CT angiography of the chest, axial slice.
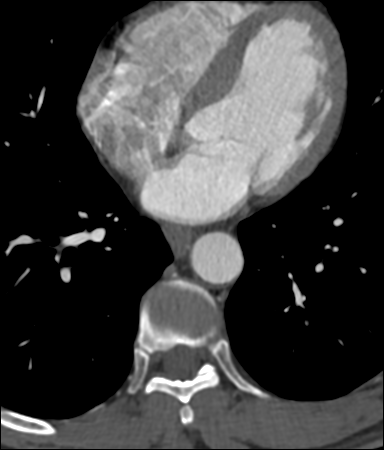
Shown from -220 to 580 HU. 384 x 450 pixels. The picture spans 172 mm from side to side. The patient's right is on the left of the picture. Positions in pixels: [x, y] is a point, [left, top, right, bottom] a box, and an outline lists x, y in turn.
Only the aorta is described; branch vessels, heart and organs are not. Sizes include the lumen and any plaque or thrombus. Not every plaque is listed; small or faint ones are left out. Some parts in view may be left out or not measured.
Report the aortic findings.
[{"segment": "descending aorta", "location": "outline [214, 233, 229, 236, 237, 244, 242, 258, 239, 272, 228, 281, 211, 282, 204, 279, 192, 264, 195, 243, 202, 236]", "finding": "single lumen, without aneurysm or stenosis", "size": "diameter about 23 mm"}]